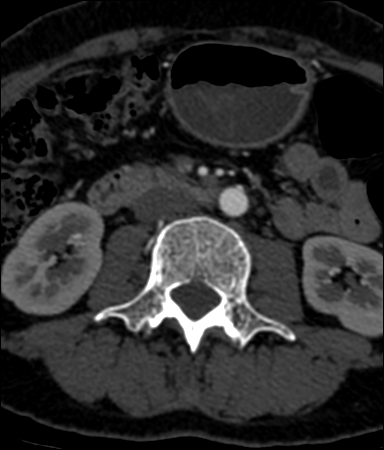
Axial CT angiogram image of the abdomen.
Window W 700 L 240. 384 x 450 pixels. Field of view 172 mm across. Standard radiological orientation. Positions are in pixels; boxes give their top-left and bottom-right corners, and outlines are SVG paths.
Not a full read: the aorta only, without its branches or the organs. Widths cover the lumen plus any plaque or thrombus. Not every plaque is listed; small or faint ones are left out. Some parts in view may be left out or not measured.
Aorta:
Abdominal aorta outline M227 189H237L245 197L246 206L242 212L228 213L222 207L221 195Z: no aneurysm, dissection or stenosis, diameter about 12 mm. Patent lumen: about 350 HU.
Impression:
No aneurysm, dissection or stenosis here.